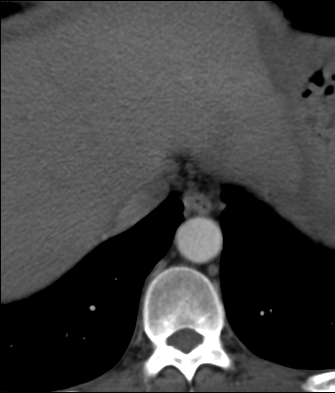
Axial CT angiography image of the chest.
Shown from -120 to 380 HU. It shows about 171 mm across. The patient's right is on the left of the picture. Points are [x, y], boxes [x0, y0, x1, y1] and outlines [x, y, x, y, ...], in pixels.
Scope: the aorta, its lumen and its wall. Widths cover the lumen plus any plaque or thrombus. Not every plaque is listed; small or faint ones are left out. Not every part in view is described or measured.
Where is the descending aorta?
[177, 217, 220, 261].
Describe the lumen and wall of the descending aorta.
Lumen: near 190 HU.
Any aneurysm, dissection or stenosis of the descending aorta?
Single lumen, without aneurysm or stenosis.
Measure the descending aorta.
23 x 22 mm.